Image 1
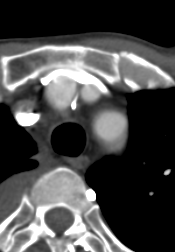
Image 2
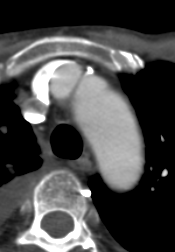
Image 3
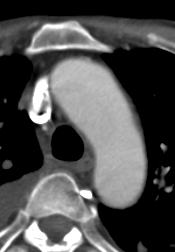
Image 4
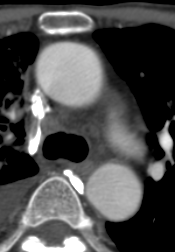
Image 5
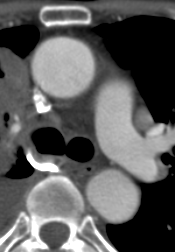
Consecutive axial CT angiography images running from head to feet.
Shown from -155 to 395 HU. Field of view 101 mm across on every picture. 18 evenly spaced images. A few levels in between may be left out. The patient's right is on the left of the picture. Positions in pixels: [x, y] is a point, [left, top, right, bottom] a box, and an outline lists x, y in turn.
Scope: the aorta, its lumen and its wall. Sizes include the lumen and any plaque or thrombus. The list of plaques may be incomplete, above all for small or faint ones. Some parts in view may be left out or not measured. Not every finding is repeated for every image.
Image 2. Aortic arch [68, 71, 141, 188]: no aneurysm, dissection or stenosis, cut lengthwise, about 29 mm wide.
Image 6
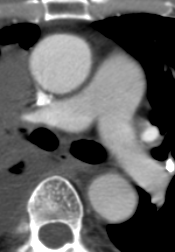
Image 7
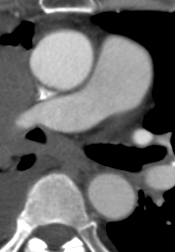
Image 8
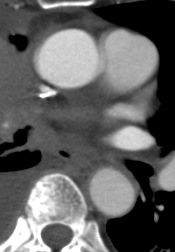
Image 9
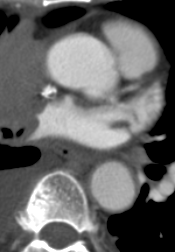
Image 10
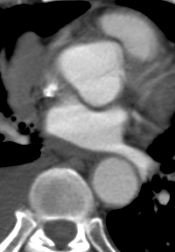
Image 10. Proximal ascending aorta [61, 43, 119, 104]: not aneurysmal, dissected or narrowed, about 32 mm wide, cut at a slant. Descending thoracic aorta [93, 157, 137, 204]: single lumen, without aneurysm or stenosis, about 26 mm across.
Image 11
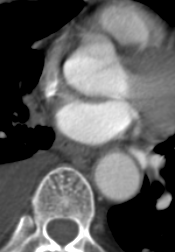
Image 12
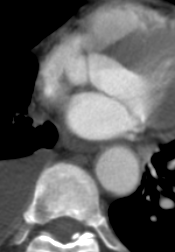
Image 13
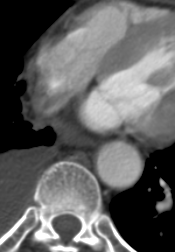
Image 12. Descending thoracic aorta [96, 146, 139, 194]: not aneurysmal, dissected or narrowed, measuring 28 by 25 mm.
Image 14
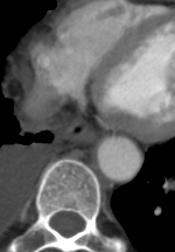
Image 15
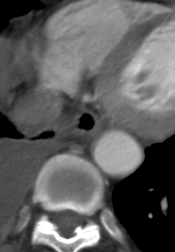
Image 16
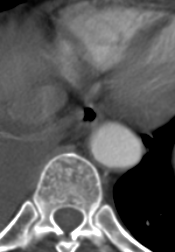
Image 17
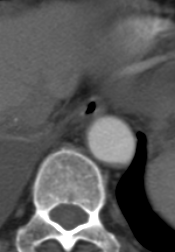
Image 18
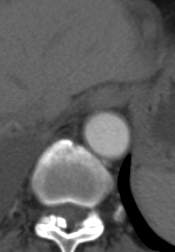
Image 18. Aorta [85, 113, 128, 156]: single lumen, without aneurysm or stenosis, about 25 mm across.
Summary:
Mild dilatation of the descending thoracic aorta, seen on image 4. Borderline calibre of the ascending aorta, seen from images 4 to 8. No dissection or stenosis on these images.